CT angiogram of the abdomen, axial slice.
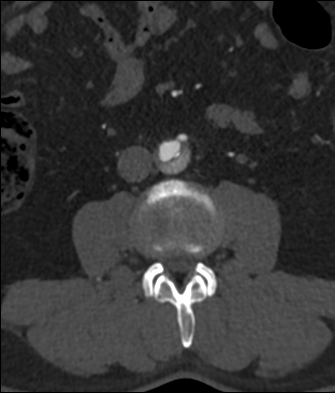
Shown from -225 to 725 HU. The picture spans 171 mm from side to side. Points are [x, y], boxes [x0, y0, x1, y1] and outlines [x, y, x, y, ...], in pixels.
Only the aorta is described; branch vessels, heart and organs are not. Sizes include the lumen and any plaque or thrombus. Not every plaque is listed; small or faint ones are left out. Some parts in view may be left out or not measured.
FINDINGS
Abdominal aorta [155, 140, 188, 173]: dissection, 18 x 17 mm. True lumen: outline [171, 140, 178, 140, 180, 145, 171, 153, 167, 161, 161, 160, 159, 158, 160, 145, 164, 141], on the anterior side, near 450 HU. False lumen: outline [182, 153, 187, 154, 188, 158, 181, 169, 176, 172, 167, 172, 161, 169], along the left posterior wall, about 230 HU. Non-calcified plaque or thrombus: [159, 163], on the right posterior side, about 90 HU.
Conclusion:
Dissection of the abdominal aorta.